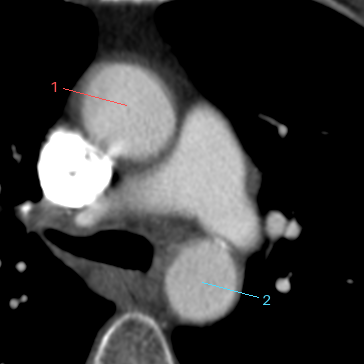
Transverse CT angiogram image through the chest.
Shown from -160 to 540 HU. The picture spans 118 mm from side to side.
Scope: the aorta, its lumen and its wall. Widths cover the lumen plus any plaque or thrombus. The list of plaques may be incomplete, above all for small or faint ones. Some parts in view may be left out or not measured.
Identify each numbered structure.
1. Patent lumen of the ascending aorta.
2. Patent lumen of the descending thoracic aorta.
No aneurysm, dissection or stenosis here.